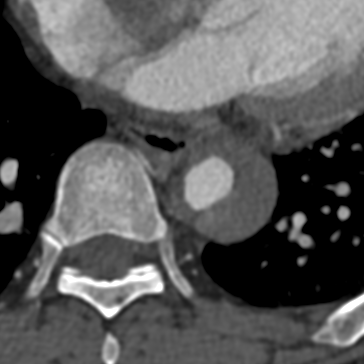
CT angiogram of the chest, axial slice.
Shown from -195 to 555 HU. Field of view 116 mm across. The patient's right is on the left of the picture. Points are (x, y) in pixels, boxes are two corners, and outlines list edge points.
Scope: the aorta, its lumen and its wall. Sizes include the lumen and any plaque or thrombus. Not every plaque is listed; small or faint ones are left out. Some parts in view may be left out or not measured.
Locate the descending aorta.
Outline (215, 142) (237, 142) (258, 152) (275, 180) (275, 201) (268, 216) (257, 229) (237, 239) (215, 239) (201, 233) (188, 222) (177, 201) (177, 180) (184, 165) (195, 152).
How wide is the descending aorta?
Measuring 32 by 31 mm.
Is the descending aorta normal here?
Dissection.
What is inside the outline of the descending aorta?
True lumen: outline (211, 157) (219, 158) (231, 169) (231, 188) (209, 206) (193, 208) (186, 199) (186, 175), on the right side, near 320 HU. False lumen: (245, 203), nearly circumferential, near 60 HU.